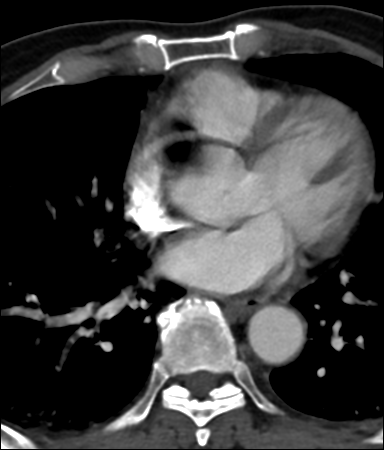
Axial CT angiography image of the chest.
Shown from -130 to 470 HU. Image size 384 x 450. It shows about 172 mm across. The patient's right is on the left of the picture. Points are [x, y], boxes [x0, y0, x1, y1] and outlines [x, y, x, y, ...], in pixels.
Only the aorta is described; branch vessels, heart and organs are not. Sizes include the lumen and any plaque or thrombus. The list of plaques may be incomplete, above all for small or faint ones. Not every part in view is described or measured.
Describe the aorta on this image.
Descending thoracic aorta [251, 308, 302, 362]: not aneurysmal, dissected or narrowed, diameter about 24 mm.